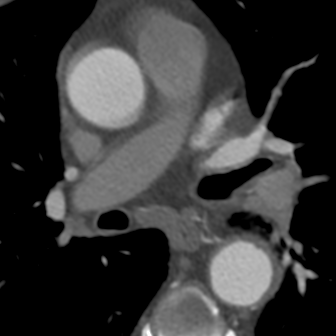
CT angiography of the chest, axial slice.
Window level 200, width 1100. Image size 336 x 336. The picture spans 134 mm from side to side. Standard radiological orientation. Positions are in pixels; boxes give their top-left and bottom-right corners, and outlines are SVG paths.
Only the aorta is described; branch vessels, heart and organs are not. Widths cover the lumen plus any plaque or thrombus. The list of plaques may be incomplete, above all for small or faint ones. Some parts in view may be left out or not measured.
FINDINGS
Ascending aorta x1=69 y1=49 x2=139 y2=122: no aneurysm, dissection or stenosis, about 29 mm across.
Descending thoracic aorta x1=212 y1=244 x2=277 y2=304: not aneurysmal, dissected or narrowed, diameter about 25 mm. Patent lumen: near 420 HU. Non-calcified wall material: outline M269 256L277 266V280L270 290L267 288L271 275Z, along the left wall.
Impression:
No aneurysm, dissection or stenosis here. Non-calcified plaque or thrombus.